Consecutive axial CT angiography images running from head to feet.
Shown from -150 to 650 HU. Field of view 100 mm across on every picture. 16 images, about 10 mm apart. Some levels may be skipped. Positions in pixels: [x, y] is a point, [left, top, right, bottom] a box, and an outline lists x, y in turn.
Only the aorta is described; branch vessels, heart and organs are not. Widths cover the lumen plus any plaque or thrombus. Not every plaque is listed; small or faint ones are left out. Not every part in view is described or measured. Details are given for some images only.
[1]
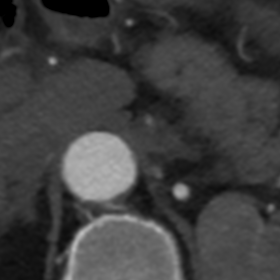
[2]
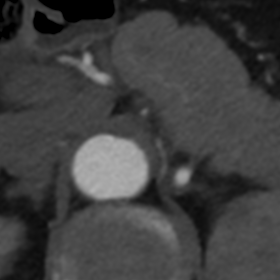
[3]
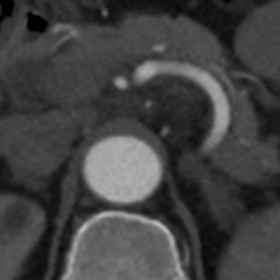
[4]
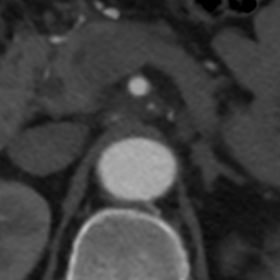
Image 3. Aorta [85, 137, 161, 202]: mild dilatation, 27 x 24 mm.
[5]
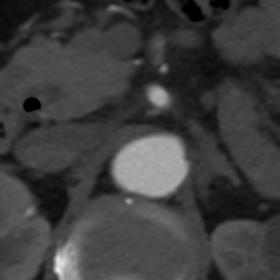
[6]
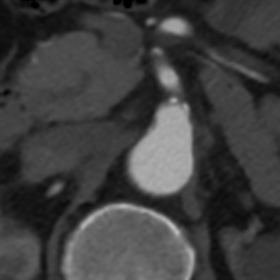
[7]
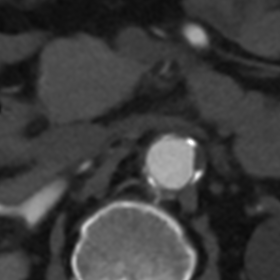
Image 5. Abdominal aorta [113, 135, 185, 196]: no aneurysm, dissection or stenosis, about 24 mm across.
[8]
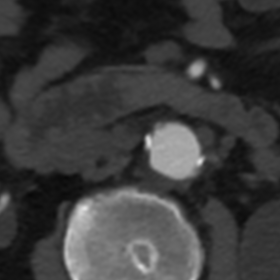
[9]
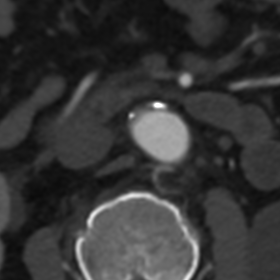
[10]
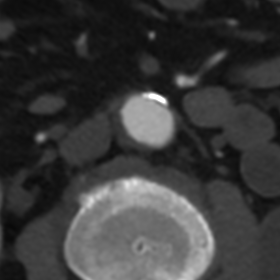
Image 8. Abdominal aorta [148, 124, 204, 177]: not aneurysmal, dissected or narrowed, 21 x 18 mm. Calcified plaque: [199, 161], on the left posterior side.
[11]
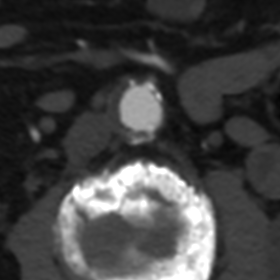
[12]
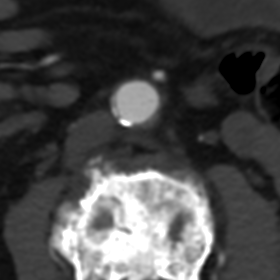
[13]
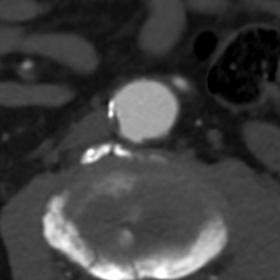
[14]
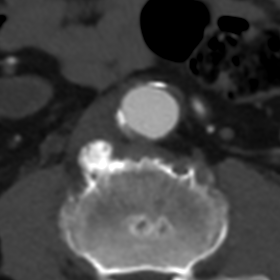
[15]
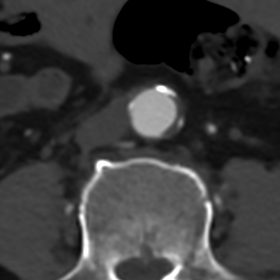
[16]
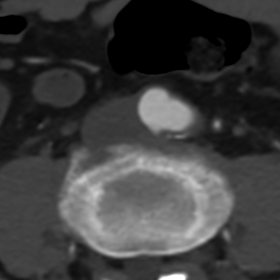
Image 15. Abdominal aorta [130, 83, 181, 136]: single lumen, without aneurysm or stenosis, diameter about 19 mm. Contrast-filled lumen: [152, 113]. Non-calcified wall material: [172, 129], on the left posterior side. Calcified plaque: [161, 88], along the anterior wall.
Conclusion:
Mild dilatation of the aorta, seen on image 3. No dissection or stenosis on these images. Atherosclerosis, with calcified plaque and non-calcified plaque or thrombus.